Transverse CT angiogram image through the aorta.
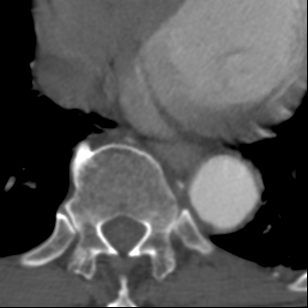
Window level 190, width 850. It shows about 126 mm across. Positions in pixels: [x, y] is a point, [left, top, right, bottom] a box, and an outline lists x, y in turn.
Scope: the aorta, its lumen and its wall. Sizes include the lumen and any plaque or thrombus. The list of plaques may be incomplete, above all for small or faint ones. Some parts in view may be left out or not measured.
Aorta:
Aorta [189, 155, 258, 229]: no aneurysm, dissection or stenosis, measuring 30 by 28 mm. Contrast-filled lumen: near 360 HU.
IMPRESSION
No aneurysm, dissection or stenosis here.